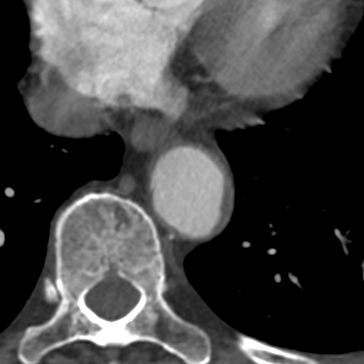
Transverse CT angiogram image through the chest.
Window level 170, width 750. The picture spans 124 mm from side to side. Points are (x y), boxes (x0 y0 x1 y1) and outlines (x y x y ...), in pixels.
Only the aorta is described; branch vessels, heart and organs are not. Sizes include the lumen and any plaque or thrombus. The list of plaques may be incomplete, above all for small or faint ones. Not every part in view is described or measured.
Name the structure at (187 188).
Contrast-filled lumen of the descending thoracic aorta.
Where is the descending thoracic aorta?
(150 147 232 238).
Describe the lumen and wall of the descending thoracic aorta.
Contrast-filled lumen: about 300 HU. Non-calcified wall material: outline (226 178 232 181 232 212 224 226 216 230), on the left side.
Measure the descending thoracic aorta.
Diameter about 30 mm.
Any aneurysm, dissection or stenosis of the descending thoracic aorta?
Not aneurysmal, dissected or narrowed.